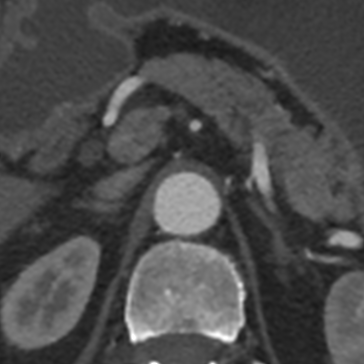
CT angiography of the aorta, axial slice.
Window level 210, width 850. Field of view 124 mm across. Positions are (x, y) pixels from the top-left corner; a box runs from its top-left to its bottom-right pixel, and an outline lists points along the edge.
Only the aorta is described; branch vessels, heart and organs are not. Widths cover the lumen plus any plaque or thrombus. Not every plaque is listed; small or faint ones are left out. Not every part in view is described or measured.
Findings:
Aorta (153, 172)-(219, 234): single lumen, without aneurysm or stenosis, measuring 23 by 22 mm.
IMPRESSION
No aneurysm, dissection or stenosis here.